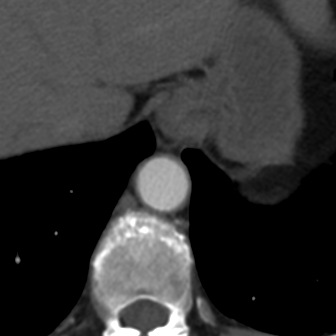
CT angiography of the aorta, axial slice.
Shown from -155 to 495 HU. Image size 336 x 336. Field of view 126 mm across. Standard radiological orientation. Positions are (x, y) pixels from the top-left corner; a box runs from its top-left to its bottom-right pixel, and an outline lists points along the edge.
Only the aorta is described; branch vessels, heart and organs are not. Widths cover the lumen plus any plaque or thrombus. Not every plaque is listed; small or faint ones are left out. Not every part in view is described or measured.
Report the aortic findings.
Aorta: outline (155, 159) (166, 159) (183, 172) (185, 192) (174, 207) (153, 207) (141, 195) (141, 171)
- finding: no aneurysm, dissection or stenosis
- size: measuring 19 by 17 mm
- patent lumen: about 290 HU